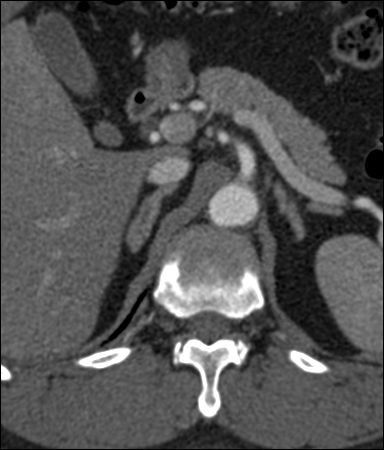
CT angiography of the aorta, axial slice.
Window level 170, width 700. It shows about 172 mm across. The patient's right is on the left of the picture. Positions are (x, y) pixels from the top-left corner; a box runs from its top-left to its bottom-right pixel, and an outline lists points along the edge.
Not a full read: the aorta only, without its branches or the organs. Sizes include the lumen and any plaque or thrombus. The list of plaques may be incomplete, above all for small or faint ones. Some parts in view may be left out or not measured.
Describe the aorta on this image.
Aorta (209, 182)-(257, 228): not aneurysmal, dissected or narrowed, measuring 23 by 21 mm.